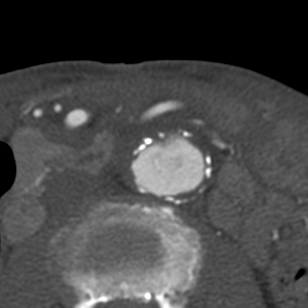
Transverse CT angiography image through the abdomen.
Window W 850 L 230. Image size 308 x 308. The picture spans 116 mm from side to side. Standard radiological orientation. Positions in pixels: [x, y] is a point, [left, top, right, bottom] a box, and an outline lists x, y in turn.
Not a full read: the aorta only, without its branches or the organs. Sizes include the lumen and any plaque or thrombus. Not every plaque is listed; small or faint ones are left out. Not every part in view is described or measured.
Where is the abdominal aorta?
[128, 120, 211, 203].
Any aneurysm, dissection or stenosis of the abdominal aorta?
Aneurysmal.
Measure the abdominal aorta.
34 x 30 mm.
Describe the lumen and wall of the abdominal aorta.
Patent lumen: outline [174, 136, 183, 137, 202, 154, 204, 175, 198, 185, 166, 197, 138, 189, 131, 168, 135, 156, 151, 143, 164, 143]. Non-calcified wall material: outline [153, 120, 175, 120, 183, 123, 187, 129, 180, 128, 178, 134, 170, 138, 167, 131, 158, 130, 155, 133, 163, 137, 164, 142, 153, 142, 153, 138, 146, 135, 134, 149, 129, 150, 131, 136, 144, 123], on the right anterior side; outline [193, 133, 203, 141, 204, 152, 188, 141], on the left anterior side. Calcified plaque: [148, 141], along the right anterior wall; [208, 160], along the left wall.